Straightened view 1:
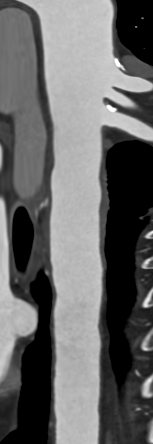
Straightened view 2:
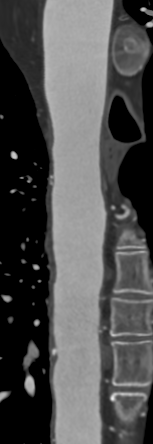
Straightened (curved planar) CT angiography reformats of the aorta in two planes at right angles.
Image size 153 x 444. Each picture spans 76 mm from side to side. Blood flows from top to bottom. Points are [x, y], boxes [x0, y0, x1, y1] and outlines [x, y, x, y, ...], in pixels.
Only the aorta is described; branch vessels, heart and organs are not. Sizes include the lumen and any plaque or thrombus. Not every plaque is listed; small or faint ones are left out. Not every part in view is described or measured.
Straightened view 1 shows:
Aorta from the ascending part to the descending thoracic part outline [20, 0, 110, 0, 112, 51, 125, 66, 113, 99, 104, 98, 110, 105, 110, 125, 99, 128, 107, 202, 99, 241, 103, 262, 96, 327, 100, 344, 97, 443, 56, 443, 57, 292, 47, 240, 54, 121, 41, 21, 36, 10]: borderline in width in the ascending part, below aneurysm size; no dissection or stenosis, up to about 36 mm wide on this picture. Non-calcified plaque or thrombus: outline [102, 188, 105, 190, 107, 202, 102, 212, 104, 231, 100, 234, 99, 207], about 60 HU. Calcified plaque: [109, 107]; [117, 63].
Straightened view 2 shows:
Aorta from the ascending part to the descending thoracic part [43, 0, 113, 443]: single lumen, without aneurysm or stenosis, greatest width here about 32 mm. Calcified plaque: [54, 351].
Conclusion:
Borderline calibre of the ascending aorta. Atherosclerosis, with calcified plaque and non-calcified plaque or thrombus.